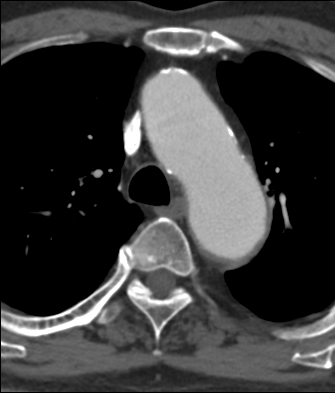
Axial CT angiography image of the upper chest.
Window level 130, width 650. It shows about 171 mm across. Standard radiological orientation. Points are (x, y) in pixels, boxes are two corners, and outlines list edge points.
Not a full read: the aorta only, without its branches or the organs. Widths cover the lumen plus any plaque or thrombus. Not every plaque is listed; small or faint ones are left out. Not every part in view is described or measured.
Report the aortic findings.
Aortic arch: outline (169, 68) (186, 71) (197, 81) (231, 129) (236, 148) (251, 167) (264, 198) (264, 232) (240, 257) (219, 256) (199, 241) (191, 227) (185, 185) (176, 175) (165, 170) (147, 134) (143, 90) (149, 80)
- finding: partly aneurysmal
- size: cut lengthwise, about 39 mm wide
- wall calcification: (169, 171); (181, 71); (230, 132)